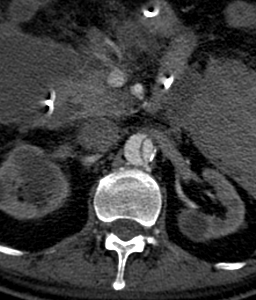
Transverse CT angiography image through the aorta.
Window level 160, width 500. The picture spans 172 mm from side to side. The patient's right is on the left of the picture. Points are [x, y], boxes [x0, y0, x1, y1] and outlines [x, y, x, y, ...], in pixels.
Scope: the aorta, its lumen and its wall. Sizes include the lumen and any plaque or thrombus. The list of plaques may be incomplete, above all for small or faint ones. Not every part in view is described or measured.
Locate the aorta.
[124, 134, 154, 165].
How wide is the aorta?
Measuring 22 by 21 mm.
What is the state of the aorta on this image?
Dissected, with a true and a false lumen.
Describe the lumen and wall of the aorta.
True lumen: [147, 147], along the left wall, about 250 HU. False lumen: outline [137, 134, 143, 134, 145, 136, 138, 148, 141, 165, 129, 163, 124, 154, 125, 144, 133, 135], on the right side, near 240 HU. Calcified plaque: [151, 158], along the left posterior wall.